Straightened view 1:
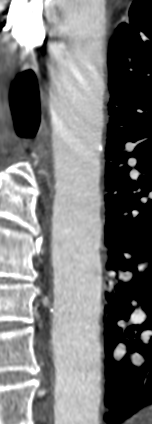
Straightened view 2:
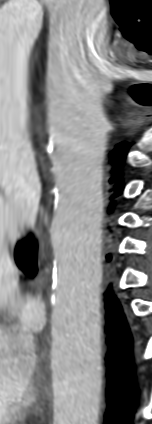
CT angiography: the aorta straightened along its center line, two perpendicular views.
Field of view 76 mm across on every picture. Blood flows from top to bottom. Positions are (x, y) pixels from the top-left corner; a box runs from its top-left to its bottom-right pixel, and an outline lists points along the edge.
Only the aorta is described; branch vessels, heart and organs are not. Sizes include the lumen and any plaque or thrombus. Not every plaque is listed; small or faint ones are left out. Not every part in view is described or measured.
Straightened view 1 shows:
Aorta from the ascending part to the descending thoracic part (43, 0)-(104, 423): not aneurysmal, dissected or narrowed, up to about 27 mm wide on this picture. Calcified plaque: (100, 148).
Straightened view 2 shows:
Aorta from the ascending part to the descending thoracic part outline (41, 0) (102, 0) (106, 19) (106, 55) (117, 66) (135, 71) (111, 79) (110, 89) (103, 93) (100, 104) (111, 127) (105, 134) (100, 162) (102, 219) (97, 294) (100, 378) (96, 423) (54, 423) (53, 304) (49, 280) (56, 179) (48, 140) (50, 11): not aneurysmal, dissected or narrowed, greatest width here about 32 mm. Calcified plaque: (50, 149); (54, 277); (55, 190).
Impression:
No aneurysm, dissection or stenosis here. Atherosclerosis, with aortic wall calcification.